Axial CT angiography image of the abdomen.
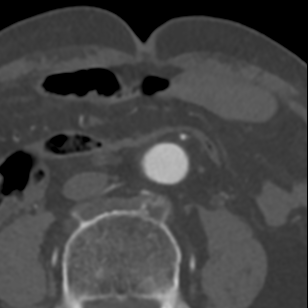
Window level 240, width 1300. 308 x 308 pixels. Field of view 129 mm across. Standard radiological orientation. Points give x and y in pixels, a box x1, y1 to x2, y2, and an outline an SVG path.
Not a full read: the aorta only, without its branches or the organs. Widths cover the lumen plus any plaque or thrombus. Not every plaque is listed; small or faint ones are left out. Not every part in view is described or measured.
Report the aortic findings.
Abdominal aorta: x1=143 y1=142 x2=187 y2=183
- finding: single lumen, without aneurysm or stenosis
- size: about 18 mm across
- contrast-filled lumen: about 510 HU